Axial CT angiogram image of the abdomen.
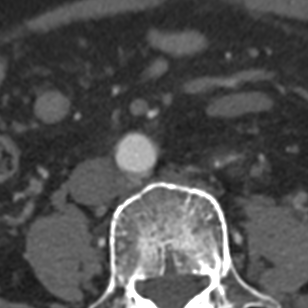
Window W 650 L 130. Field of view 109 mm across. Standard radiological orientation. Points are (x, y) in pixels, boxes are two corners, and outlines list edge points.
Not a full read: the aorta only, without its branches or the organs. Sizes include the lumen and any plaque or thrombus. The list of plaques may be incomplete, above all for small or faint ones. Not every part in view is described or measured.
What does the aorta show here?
Abdominal aorta (117, 134)-(155, 171): no aneurysm, dissection or stenosis, about 14 mm across.